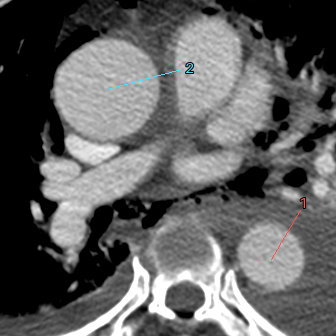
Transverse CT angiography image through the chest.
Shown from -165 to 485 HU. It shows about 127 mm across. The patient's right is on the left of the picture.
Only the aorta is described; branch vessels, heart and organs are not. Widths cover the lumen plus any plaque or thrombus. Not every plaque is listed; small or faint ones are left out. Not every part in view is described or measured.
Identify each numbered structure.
1. Patent lumen of the descending thoracic aorta.
2. Patent lumen of the ascending aorta.
Borderline calibre of the ascending aorta.